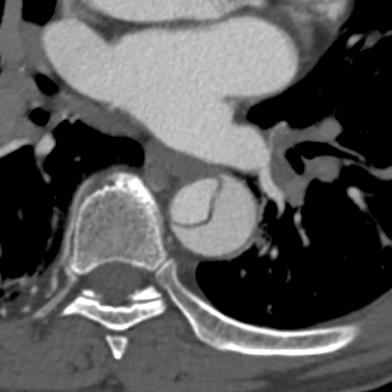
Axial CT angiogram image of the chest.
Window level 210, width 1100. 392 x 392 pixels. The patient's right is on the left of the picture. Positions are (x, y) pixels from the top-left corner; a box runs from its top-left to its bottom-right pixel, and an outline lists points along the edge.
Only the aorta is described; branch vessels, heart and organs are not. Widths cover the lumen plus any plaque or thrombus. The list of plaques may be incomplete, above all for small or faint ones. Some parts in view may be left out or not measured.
FINDINGS
Descending thoracic aorta outline (221, 173) (243, 182) (250, 192) (256, 206) (254, 239) (244, 249) (230, 255) (194, 253) (183, 246) (172, 231) (170, 202) (176, 191) (186, 184) (200, 178) (216, 178): dissection. True lumen: outline (200, 178) (217, 179) (208, 215) (197, 222) (172, 223) (170, 202) (179, 200) (176, 192), along the right anterior wall. False lumen: outline (221, 173) (242, 182) (250, 192) (256, 206) (254, 228) (245, 241) (247, 246) (240, 246) (230, 254) (194, 253) (181, 244) (172, 228) (177, 223) (200, 226) (209, 222) (213, 196) (216, 189) (222, 187) (218, 184), near 390 HU.
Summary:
Dissection of the descending thoracic aorta.